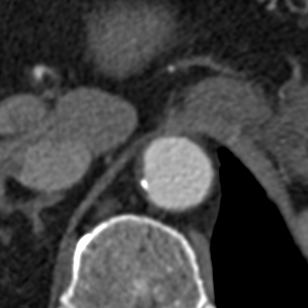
Transverse CT angiogram image through the aorta.
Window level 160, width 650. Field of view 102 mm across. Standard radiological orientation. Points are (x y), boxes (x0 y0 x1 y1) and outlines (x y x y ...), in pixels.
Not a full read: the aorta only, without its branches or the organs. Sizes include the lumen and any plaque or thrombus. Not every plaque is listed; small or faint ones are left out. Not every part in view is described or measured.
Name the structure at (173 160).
Contrast-filled lumen of the aorta.
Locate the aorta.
(139 139 209 207).
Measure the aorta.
About 24 mm across.
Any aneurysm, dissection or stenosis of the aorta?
Not aneurysmal, dissected or narrowed.
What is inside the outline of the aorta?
Contrast-filled lumen: about 270 HU. Wall calcification: (144 183), on the right posterior side.